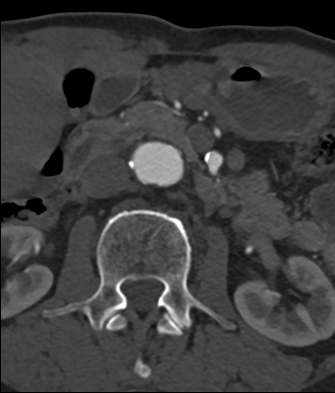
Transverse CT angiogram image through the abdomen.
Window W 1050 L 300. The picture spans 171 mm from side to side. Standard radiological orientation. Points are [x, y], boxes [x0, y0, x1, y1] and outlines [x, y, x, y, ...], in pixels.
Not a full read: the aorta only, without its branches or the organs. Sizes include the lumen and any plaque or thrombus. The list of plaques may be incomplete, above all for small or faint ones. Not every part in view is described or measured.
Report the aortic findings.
[{"segment": "abdominal aorta", "location": "[128, 141, 182, 185]", "finding": "no aneurysm, dissection or stenosis", "size": "short axis about 23 mm (oblique cut)", "lumen": "near 460 HU", "wall calcification": "[131, 164], along the right wall"}]